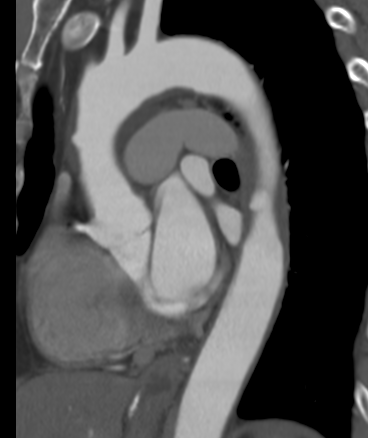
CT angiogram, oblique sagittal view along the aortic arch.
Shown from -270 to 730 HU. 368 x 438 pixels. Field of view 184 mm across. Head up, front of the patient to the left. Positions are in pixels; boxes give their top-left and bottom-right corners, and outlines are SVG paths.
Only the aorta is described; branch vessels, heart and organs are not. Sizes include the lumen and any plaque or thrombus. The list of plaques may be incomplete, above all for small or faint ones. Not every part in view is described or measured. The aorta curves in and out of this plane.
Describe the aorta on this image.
Aorta from the ascending part to the diaphragm x1=72 y1=38 x2=282 y2=437: single lumen, without aneurysm or stenosis, up to about 29 mm wide on this picture.